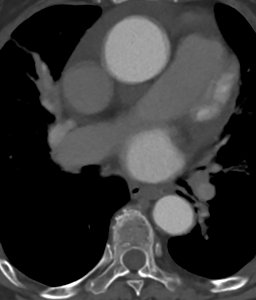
Transverse CT angiography image through the chest.
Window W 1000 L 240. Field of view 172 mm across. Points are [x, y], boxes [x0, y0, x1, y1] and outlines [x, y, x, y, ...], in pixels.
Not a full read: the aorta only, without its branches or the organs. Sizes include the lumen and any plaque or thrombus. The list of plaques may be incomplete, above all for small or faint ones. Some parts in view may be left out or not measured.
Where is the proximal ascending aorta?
Outline [131, 19, 143, 20, 152, 24, 158, 30, 163, 42, 163, 62, 152, 75, 142, 80, 127, 80, 118, 76, 111, 69, 106, 55, 107, 42, 113, 30, 118, 24].
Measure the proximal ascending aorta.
About 41 mm across.
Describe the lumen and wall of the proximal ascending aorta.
Patent lumen: about 360 HU.
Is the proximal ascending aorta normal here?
Wider than usual; no dissection or stenosis.
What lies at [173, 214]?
Patent lumen of the descending aorta.
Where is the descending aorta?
Outline [168, 196, 174, 196, 181, 199, 191, 211, 190, 223, 183, 230, 178, 232, 170, 232, 164, 229, 156, 222, 154, 216, 157, 203].
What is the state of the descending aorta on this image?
No aneurysm, dissection or stenosis.
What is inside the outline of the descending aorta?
Patent lumen: about 390 HU.
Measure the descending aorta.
About 25 mm across.